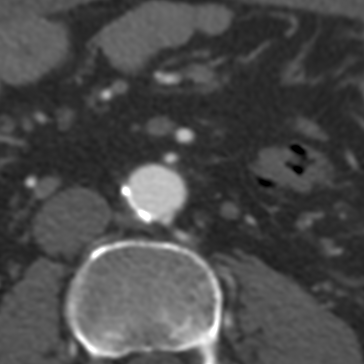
CT angiography of the abdomen, axial slice.
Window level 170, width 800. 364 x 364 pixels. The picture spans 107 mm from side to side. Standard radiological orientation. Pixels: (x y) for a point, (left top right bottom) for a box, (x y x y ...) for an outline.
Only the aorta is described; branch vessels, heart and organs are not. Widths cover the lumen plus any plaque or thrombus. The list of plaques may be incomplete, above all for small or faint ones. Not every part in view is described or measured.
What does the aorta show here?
Abdominal aorta (126 166 182 222): not aneurysmal, dissected or narrowed, measuring 17 by 16 mm. Contrast-filled lumen: about 360 HU. Calcified plaque: (126 191), along the right wall.